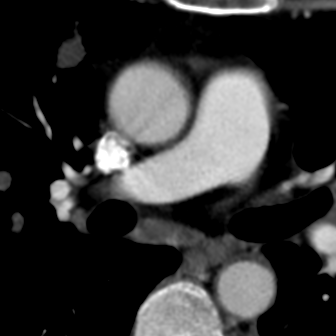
CT angiography of the chest, axial slice.
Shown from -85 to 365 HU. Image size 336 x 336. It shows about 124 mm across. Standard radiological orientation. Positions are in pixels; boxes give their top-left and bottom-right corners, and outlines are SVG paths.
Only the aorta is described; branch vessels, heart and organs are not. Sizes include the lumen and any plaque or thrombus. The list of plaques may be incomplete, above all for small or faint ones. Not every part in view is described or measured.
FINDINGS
Ascending aorta x1=112 y1=67 x2=187 y2=142: not aneurysmal, dissected or narrowed, measuring 30 by 26 mm.
Descending thoracic aorta x1=219 y1=264 x2=272 y2=315: single lumen, without aneurysm or stenosis, 20 x 19 mm. Patent lumen: near 200 HU.
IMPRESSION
No aneurysm, dissection or stenosis here.